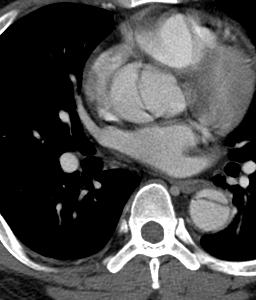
Axial CT angiography image of the chest.
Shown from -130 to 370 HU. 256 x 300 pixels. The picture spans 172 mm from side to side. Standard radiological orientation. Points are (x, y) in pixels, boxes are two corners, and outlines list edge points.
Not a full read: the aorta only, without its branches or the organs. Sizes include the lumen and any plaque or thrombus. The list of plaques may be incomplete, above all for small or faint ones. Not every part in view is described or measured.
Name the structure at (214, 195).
True lumen of the descending aorta.
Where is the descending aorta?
(190, 189)-(230, 230).
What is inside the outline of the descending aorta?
True lumen: outline (204, 189) (219, 191) (224, 196) (226, 202) (223, 203) (215, 199) (210, 200) (207, 196) (198, 198) (197, 193), on the anterior side, near 200 HU. False lumen: (208, 215), on the posterior side, near 200 HU.
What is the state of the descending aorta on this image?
Dissection, with two lumens.
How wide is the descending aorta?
About 27 mm across.